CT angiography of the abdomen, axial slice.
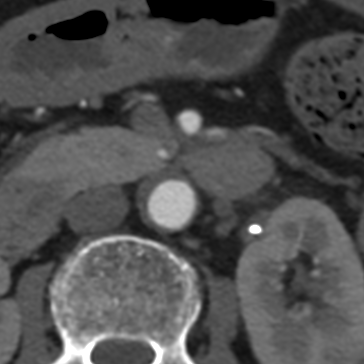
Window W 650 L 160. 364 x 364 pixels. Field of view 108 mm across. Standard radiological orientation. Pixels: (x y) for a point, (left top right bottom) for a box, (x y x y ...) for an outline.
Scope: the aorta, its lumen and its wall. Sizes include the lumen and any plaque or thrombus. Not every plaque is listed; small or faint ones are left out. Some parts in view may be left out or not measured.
FINDINGS
Abdominal aorta (135 171 195 232): not aneurysmal, dissected or narrowed, diameter about 18 mm. Patent lumen: outline (164 181 183 181 195 193 195 210 178 229 158 225 148 215 148 197), near 310 HU. Non-calcified plaque or thrombus: (148 185), on the right anterior side.
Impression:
No aneurysm, dissection or stenosis here. Atherosclerosis, with non-calcified plaque or thrombus.